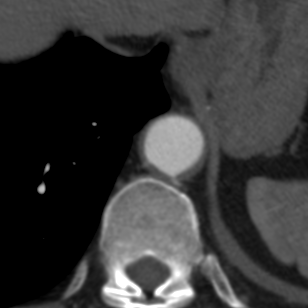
Transverse CT angiogram image through the chest.
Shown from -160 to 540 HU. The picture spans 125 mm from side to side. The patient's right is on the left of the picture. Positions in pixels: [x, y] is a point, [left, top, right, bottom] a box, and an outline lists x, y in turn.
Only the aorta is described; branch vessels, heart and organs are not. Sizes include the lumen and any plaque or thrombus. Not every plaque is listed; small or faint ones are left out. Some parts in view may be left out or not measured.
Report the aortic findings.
Descending aorta outline [165, 115, 177, 115, 193, 122, 206, 142, 201, 164, 179, 179, 171, 179, 153, 171, 139, 151, 144, 129, 153, 120]: no aneurysm, dissection or stenosis, about 26 mm across. Non-calcified plaque or thrombus: outline [204, 147, 206, 152, 201, 164, 187, 176, 181, 177, 179, 174, 199, 159], along the left posterior wall, about 70 HU.